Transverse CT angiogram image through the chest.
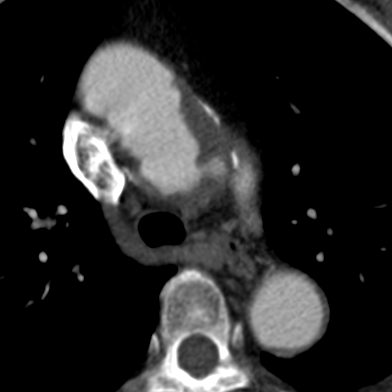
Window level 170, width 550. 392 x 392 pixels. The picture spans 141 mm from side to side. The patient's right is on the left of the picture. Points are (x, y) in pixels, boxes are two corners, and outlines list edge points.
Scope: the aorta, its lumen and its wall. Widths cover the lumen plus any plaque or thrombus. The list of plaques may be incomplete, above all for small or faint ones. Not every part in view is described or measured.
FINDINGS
Ascending aorta (81, 45)-(232, 203): single lumen, without aneurysm or stenosis, cut lengthwise, about 34 mm wide. Lumen: (128, 87). Non-calcified plaque or thrombus: (136, 162); (213, 142).
Descending aorta (251, 273)-(321, 347): not aneurysmal, dissected or narrowed, about 26 mm across. Lumen: near 240 HU.
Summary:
No aneurysm, dissection or stenosis here. Atherosclerosis, with non-calcified plaque or thrombus.